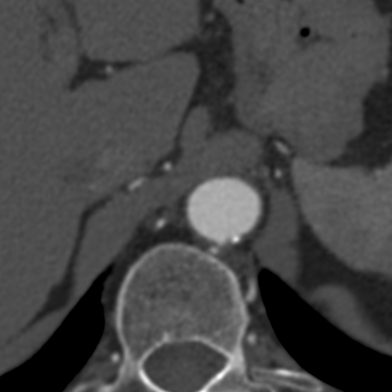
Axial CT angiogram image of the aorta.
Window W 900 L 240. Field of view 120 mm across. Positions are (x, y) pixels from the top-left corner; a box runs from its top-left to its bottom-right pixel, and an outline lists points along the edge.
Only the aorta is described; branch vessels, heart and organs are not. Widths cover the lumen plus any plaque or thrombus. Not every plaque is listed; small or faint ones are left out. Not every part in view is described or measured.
Findings:
Aorta outline (218, 177) (240, 179) (258, 195) (256, 222) (238, 242) (214, 242) (200, 235) (187, 215) (191, 193) (201, 183): no aneurysm, dissection or stenosis, 22 x 20 mm.
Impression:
No aneurysm, dissection or stenosis here.